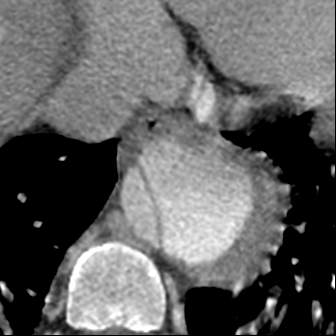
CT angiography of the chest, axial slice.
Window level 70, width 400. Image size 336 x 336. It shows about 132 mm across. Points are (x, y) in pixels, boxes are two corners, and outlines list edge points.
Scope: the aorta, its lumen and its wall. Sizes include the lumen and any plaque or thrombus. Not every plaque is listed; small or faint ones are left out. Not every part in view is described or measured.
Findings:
Descending aorta (115, 135)-(269, 270): dissected and aneurysmal, short axis about 49 mm (oblique cut). True lumen: outline (130, 168) (136, 168) (142, 179) (139, 186) (148, 190) (149, 195) (143, 197) (153, 205) (155, 211) (157, 248) (139, 238) (132, 226) (124, 226) (123, 180), on the right side. False lumen: (199, 213), about 190 HU. Non-calcified plaque or thrombus: (253, 232), along the left wall, about 60 HU.
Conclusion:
Aneurysm with dissection of the descending aorta.